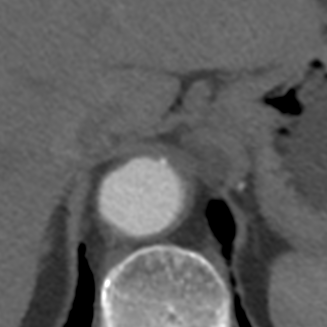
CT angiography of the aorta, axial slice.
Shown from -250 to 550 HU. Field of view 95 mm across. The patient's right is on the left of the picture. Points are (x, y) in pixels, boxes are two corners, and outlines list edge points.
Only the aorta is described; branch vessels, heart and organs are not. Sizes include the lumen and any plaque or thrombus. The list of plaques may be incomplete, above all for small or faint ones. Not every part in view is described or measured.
FINDINGS
Aorta outline (136, 156) (168, 158) (190, 175) (194, 210) (176, 233) (159, 238) (131, 238) (101, 215) (99, 188) (103, 180): no aneurysm, dissection or stenosis, measuring 28 by 24 mm. Lumen: about 300 HU. Non-calcified wall material: outline (179, 169) (185, 170) (194, 184) (194, 210) (176, 233) (160, 236) (159, 232) (177, 219) (184, 205) (184, 184) (176, 172), on the left side, about 30 HU.
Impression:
No aneurysm, dissection or stenosis here. Atherosclerosis, with non-calcified plaque or thrombus.